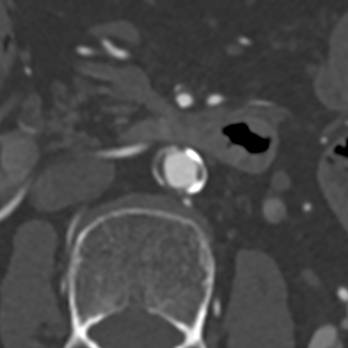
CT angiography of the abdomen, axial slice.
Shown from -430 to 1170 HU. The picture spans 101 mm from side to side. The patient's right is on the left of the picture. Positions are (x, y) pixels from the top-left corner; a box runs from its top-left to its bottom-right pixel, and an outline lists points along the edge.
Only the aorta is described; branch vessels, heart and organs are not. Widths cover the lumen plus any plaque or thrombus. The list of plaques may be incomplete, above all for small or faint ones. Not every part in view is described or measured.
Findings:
Abdominal aorta (154, 144)-(206, 194): not aneurysmal, dissected or narrowed, measuring 16 by 14 mm. Lumen: outline (171, 144) (185, 149) (185, 155) (199, 166) (199, 175) (182, 189) (165, 185) (162, 174) (164, 149), near 740 HU. Calcified plaque: (192, 154), on the left anterior side.
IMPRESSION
No aneurysm, dissection or stenosis here. Atherosclerosis, with calcified plaque.